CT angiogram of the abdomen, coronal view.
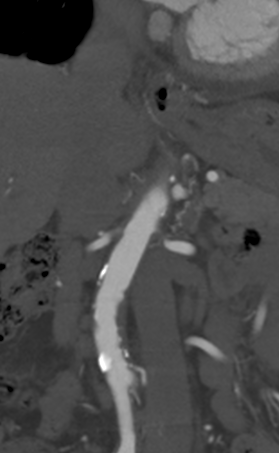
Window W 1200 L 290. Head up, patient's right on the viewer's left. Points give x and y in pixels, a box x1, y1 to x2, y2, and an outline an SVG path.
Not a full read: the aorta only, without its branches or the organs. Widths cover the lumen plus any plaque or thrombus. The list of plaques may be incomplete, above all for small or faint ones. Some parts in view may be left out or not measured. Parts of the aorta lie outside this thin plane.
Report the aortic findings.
Abdominal aorta outline M154 185L177 190L168 198V212L157 220V230L117 306V314L123 316L118 333L123 334L121 342L130 356L127 362L134 367L137 394L130 402H115L97 362L93 320L97 281L122 238L119 230Z: no aneurysm, dissection or stenosis, cut off-center by this plane. Non-calcified plaque or thrombus: (x=119, y=319), near 50 HU. Wall calcification: (x=102, y=364); (x=103, y=272).